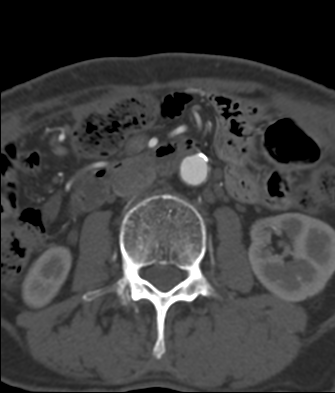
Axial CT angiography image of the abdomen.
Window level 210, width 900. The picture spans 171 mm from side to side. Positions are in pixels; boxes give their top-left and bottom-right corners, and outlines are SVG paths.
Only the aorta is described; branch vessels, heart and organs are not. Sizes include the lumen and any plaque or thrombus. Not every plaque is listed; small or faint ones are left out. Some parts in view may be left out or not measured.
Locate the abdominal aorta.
x1=181 y1=153 x2=210 y2=184.
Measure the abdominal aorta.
Measuring 17 by 14 mm.
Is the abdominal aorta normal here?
Single lumen, without aneurysm or stenosis.
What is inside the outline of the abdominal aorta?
Contrast-filled lumen: near 380 HU. Calcified plaque: (x=202, y=155), on the left anterior side.